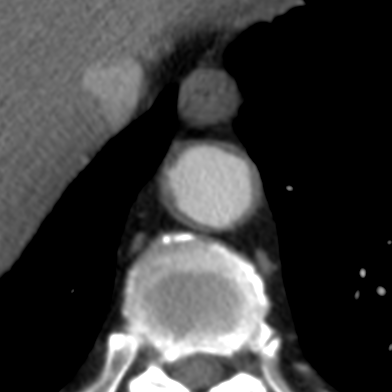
Transverse CT angiography image through the chest.
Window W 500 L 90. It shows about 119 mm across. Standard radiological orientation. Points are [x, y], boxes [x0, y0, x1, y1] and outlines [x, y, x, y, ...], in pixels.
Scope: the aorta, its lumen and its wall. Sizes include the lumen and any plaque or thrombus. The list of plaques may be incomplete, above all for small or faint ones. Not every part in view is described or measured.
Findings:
Descending aorta [163, 143, 259, 230]: single lumen, without aneurysm or stenosis, diameter about 29 mm. Lumen: [211, 186]. Non-calcified plaque or thrombus: [169, 192], on the right side; [172, 162], on the right anterior side; [255, 191], on the left side.
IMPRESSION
No aneurysm, dissection or stenosis here. Atherosclerosis, with non-calcified plaque or thrombus.